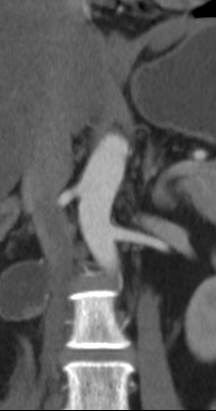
CT angiogram of the abdomen, coronal view.
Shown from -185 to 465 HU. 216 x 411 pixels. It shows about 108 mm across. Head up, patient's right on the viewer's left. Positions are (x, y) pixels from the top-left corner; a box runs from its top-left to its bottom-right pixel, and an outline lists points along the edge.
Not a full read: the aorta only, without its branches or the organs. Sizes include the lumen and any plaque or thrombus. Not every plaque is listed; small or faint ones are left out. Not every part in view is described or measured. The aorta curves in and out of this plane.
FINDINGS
Abdominal aorta outline (107, 134) (117, 134) (127, 142) (122, 178) (114, 192) (109, 213) (110, 223) (119, 229) (119, 237) (114, 242) (118, 260) (115, 272) (108, 272) (91, 252) (79, 220) (81, 200) (74, 192) (75, 187) (83, 178) (93, 152): normal, up to about 18 mm wide on this picture.
IMPRESSION
Normal aorta here.